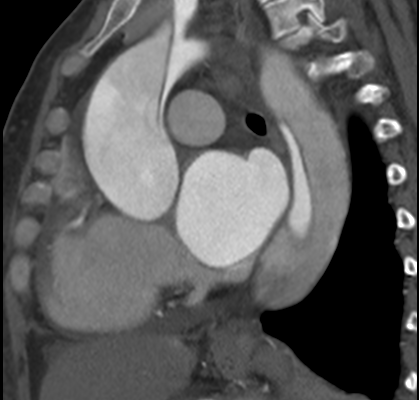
Oblique sagittal (candy-cane) CT angiogram reformat of the thoracic aorta.
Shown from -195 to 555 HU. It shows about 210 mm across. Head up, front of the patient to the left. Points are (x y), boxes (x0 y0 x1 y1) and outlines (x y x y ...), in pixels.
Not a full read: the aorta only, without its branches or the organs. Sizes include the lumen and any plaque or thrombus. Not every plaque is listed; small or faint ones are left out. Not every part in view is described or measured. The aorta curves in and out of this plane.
Findings:
Aorta from the ascending part to the arch (82 25 207 174): dissected, with a true and a false lumen, greatest width here about 40 mm. True lumen: outline (178 25 186 26 186 38 204 41 207 52 167 93 162 117 172 150 166 171 165 145 151 144 150 139 155 102 161 100 164 88 163 82 157 88 157 78 168 71 165 66 170 57 165 48 175 39). False lumen: outline (161 25 167 40 164 48 167 59 162 65 166 70 155 78 159 93 148 116 152 118 149 144 164 146 164 163 152 166 163 167 165 173 91 174 85 161 82 138 91 93 119 55 151 37), about 320 HU.
Descending aorta outline (267 47 270 54 273 50 288 55 292 69 332 120 345 154 348 195 335 246 314 284 300 299 263 306 259 300 264 297 258 295 254 278 263 270 261 255 293 204 290 152 260 85): dissection, greatest width here about 28 mm. True lumen: (298 226); (300 178); (302 202). False lumen: (309 126), about 210 HU. Non-calcified wall material: outline (255 277 316 277 317 280 299 299 281 301 279 304 267 306 262 302 264 297 257 293 259 288), about 100 HU.
Impression:
Dissection of the ascending aorta, aortic arch and descending aorta. Stanford type A dissection, since it involves the ascending aorta.